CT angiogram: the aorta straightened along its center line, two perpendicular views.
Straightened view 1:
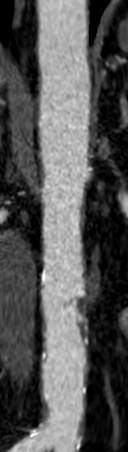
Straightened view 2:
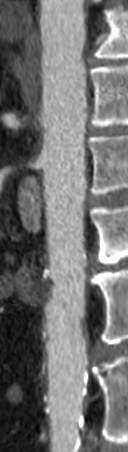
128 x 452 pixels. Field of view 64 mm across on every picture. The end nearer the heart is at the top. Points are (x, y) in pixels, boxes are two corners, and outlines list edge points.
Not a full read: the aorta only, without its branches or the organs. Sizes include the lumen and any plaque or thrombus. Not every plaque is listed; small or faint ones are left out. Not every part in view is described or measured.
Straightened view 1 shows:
Aorta from the descending thoracic part to the abdominal part (26, 0)-(93, 451): single lumen, without aneurysm or stenosis, greatest width here about 24 mm. Non-calcified plaque or thrombus: outline (84, 295) (86, 296) (86, 312) (80, 314) (76, 309) (76, 301) (78, 297); (82, 327); (83, 215). Wall calcification: (34, 433); (44, 277).
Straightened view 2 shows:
Aorta from the descending thoracic part to the abdominal part (36, 0)-(91, 451): not aneurysmal, dissected or narrowed, greatest width here about 23 mm. Non-calcified plaque or thrombus: (44, 385); (46, 293). Wall calcification: (77, 445); (81, 422); (86, 376).
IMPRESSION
No aneurysm, dissection or stenosis here. Atherosclerosis, with calcified and non-calcified wall material.